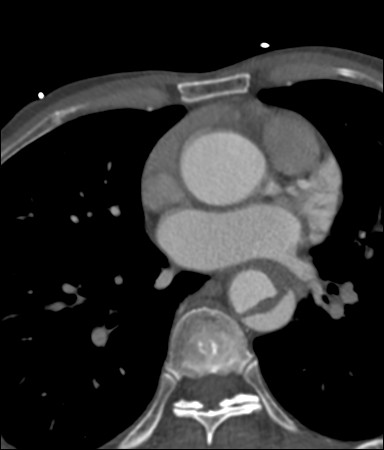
CT angiogram of the chest, axial slice.
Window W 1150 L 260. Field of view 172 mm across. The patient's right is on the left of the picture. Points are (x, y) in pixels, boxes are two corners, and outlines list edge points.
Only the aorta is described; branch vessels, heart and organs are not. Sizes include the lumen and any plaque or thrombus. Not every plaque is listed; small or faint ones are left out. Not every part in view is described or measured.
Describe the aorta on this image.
Proximal ascending aorta: (180, 129)-(272, 204)
- finding: single lumen, without dissection or stenosis; this cut does not show the true width
- size: about 34 mm wide, cut at a slant
- patent lumen: near 440 HU
Descending thoracic aorta: (230, 269)-(294, 330)
- finding: dissected, with a true and a false lumen
- size: 32 x 23 mm
- true lumen: outline (249, 269) (264, 273) (276, 292) (260, 300) (252, 308) (238, 313) (230, 301) (230, 285) (237, 273), on the right anterior side
- false lumen: outline (286, 293) (294, 295) (294, 307) (285, 323) (269, 330) (258, 330) (245, 324) (243, 318) (270, 311), along the left posterior wall, near 410 HU
The ascending aorta is spared here and on the rest of the scan: Stanford type B.